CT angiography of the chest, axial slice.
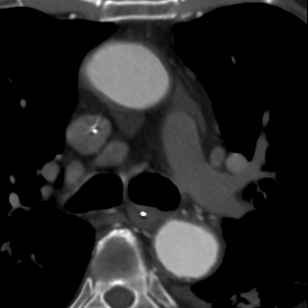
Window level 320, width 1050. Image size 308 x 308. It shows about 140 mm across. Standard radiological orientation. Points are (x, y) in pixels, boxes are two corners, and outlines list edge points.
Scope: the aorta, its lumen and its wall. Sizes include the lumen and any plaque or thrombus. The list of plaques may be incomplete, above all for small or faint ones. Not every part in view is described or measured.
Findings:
Ascending aorta outline (109, 43) (140, 44) (155, 50) (164, 59) (168, 71) (168, 87) (156, 102) (145, 108) (126, 107) (100, 98) (91, 89) (85, 74) (85, 65) (98, 49): no aneurysm, dissection or stenosis, about 30 mm wide, cut at a slant. Patent lumen: near 410 HU.
Descending thoracic aorta outline (175, 217) (202, 218) (217, 232) (221, 242) (220, 258) (205, 275) (193, 279) (177, 278) (166, 273) (156, 263) (152, 253) (153, 235) (165, 221): no aneurysm, dissection or stenosis, diameter about 30 mm. Patent lumen: outline (169, 220) (195, 224) (214, 236) (217, 242) (216, 261) (203, 275) (174, 275) (159, 260) (156, 254) (156, 236) (159, 229).
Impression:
No aneurysm, dissection or stenosis here.